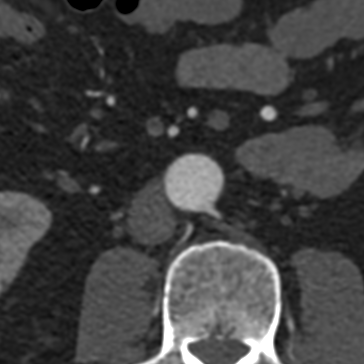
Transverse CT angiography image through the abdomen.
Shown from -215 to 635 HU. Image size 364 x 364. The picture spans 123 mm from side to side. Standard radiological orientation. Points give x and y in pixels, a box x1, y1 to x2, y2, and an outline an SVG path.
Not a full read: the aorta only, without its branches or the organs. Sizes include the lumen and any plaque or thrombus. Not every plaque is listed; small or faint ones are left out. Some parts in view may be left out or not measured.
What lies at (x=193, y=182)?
Contrast-filled lumen of the abdominal aorta.
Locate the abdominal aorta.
Outline M185 155H204L220 169L222 184L208 210L180 208L166 194V174L170 166Z.
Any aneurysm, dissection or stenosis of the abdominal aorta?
Unremarkable.
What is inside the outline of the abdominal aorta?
Contrast-filled lumen: near 340 HU.
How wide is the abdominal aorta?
About 19 mm across.